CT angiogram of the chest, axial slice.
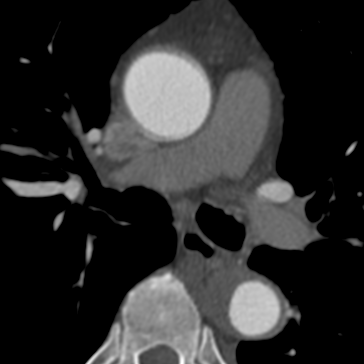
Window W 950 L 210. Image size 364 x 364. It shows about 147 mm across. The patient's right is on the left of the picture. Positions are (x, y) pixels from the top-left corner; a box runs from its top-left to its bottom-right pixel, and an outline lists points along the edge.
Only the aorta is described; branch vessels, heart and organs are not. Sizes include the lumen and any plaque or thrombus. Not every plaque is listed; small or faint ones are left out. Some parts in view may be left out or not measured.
FINDINGS
Ascending aorta (124, 51)-(211, 138): borderline in width, below aneurysm size; no dissection or stenosis, diameter about 36 mm. Contrast-filled lumen: near 450 HU.
Descending thoracic aorta (208, 270)-(279, 335): single lumen, without aneurysm or stenosis, short axis about 24 mm (oblique cut). Contrast-filled lumen: outline (245, 282) (267, 285) (279, 301) (277, 322) (267, 332) (246, 335) (231, 323) (231, 297) (238, 285), on the left posterior side. Non-calcified plaque or thrombus: outline (228, 270) (248, 273) (259, 279) (238, 284) (230, 297) (229, 319) (236, 332) (227, 329) (213, 315) (208, 303) (208, 292) (213, 280), along the right anterior wall.
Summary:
Borderline calibre of the ascending aorta. Non-calcified plaque or thrombus.